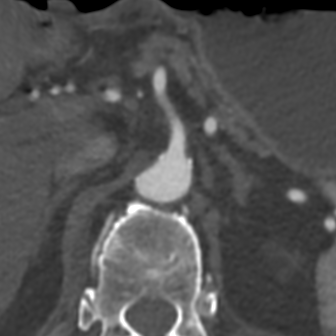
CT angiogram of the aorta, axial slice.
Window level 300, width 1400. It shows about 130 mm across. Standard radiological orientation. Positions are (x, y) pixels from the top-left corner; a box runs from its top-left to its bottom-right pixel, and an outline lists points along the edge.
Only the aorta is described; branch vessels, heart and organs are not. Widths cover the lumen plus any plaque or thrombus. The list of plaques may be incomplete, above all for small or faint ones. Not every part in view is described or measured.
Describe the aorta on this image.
Aorta: outline (168, 147) (179, 147) (192, 158) (190, 183) (181, 196) (169, 201) (146, 198) (137, 189) (135, 175) (152, 167) (156, 163) (156, 154)
- finding: no aneurysm, dissection or stenosis
- size: short axis about 18 mm (oblique cut)
- patent lumen: near 630 HU